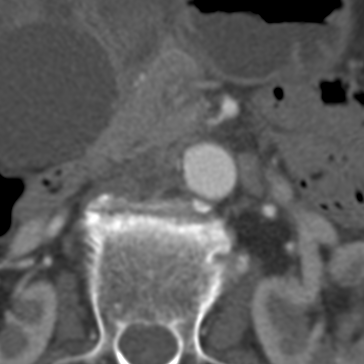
Axial CT angiogram image of the abdomen.
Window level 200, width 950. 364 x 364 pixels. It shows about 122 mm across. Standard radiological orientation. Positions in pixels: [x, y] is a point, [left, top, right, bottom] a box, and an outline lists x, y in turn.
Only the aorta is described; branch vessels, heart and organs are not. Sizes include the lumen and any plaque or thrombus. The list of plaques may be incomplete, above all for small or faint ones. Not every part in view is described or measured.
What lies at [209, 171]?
Contrast-filled lumen of the abdominal aorta.
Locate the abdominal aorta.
[185, 144, 234, 197].
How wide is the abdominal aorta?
19 x 16 mm.
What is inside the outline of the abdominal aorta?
Contrast-filled lumen: near 350 HU.
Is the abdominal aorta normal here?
Single lumen, without aneurysm or stenosis.